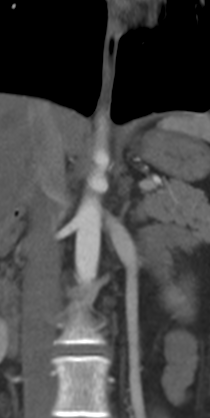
Coronal CT angiography reformat of the abdominal aorta.
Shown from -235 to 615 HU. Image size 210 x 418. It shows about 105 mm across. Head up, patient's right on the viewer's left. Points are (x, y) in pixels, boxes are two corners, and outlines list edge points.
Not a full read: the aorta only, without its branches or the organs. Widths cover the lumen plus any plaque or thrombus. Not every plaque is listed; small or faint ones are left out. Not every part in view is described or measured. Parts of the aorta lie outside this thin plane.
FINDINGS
Abdominal aorta (73, 199)-(99, 278): unremarkable, up to about 11 mm wide on this picture.
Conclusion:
Normal aorta here.